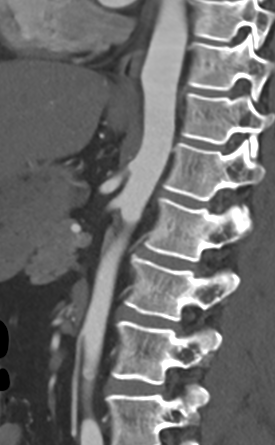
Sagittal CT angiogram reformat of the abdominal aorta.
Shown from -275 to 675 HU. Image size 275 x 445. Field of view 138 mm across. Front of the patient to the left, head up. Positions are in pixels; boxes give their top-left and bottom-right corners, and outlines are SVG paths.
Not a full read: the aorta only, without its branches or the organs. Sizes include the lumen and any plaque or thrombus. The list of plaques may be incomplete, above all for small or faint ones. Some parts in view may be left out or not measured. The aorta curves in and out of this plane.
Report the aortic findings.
Aorta from the descending thoracic part to the abdominal part: outline M164 0H181L186 35L174 87L173 130L165 161L139 216L126 219L117 198L131 177L128 166L143 146L146 133L143 70Z
- finding: no aneurysm, dissection or stenosis
- size: up to about 17 mm wide on this picture
Abdominal aorta: outline M118 241H123L122 249L118 253L112 275L111 293L104 317L102 338L92 371H85L87 359L85 357L84 325L95 294L97 275L107 254Z
- finding: no aneurysm, dissection or stenosis
- size: greatest width here about 10 mm